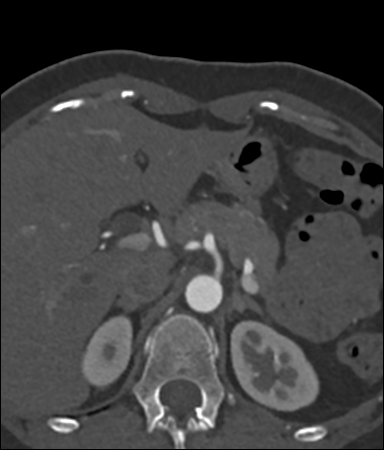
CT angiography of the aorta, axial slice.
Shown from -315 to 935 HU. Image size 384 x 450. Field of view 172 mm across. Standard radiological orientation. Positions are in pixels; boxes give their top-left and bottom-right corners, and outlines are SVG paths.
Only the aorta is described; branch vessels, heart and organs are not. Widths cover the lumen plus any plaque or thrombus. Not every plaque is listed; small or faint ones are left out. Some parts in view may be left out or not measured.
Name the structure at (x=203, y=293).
Patent lumen of the aorta.
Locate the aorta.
x1=186 y1=275 x2=221 y2=311.
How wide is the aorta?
Measuring 17 by 16 mm.
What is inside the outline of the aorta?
Patent lumen: near 600 HU.
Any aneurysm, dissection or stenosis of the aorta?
Unremarkable.